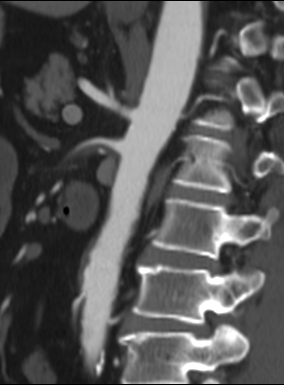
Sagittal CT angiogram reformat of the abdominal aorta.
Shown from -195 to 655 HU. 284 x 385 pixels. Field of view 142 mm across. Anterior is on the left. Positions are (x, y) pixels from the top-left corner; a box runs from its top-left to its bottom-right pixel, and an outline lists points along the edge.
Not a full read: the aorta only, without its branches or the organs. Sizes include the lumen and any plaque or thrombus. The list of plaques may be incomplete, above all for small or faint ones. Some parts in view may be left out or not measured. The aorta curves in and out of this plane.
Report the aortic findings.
Aorta from the descending thoracic part to the abdominal part outline (165, 1) (200, 1) (200, 53) (185, 104) (147, 174) (137, 236) (102, 340) (103, 359) (88, 359) (79, 336) (77, 263) (105, 224) (120, 148) (142, 96): no aneurysm, dissection or stenosis, up to about 23 mm wide on this picture. Non-calcified wall material: outline (99, 228) (101, 229) (100, 234) (88, 256) (90, 261) (83, 270) (82, 286) (78, 289) (76, 275) (79, 271) (78, 263) (81, 253); (107, 211); outline (135, 220) (138, 221) (137, 235) (133, 237) (129, 253) (121, 264) (122, 252).